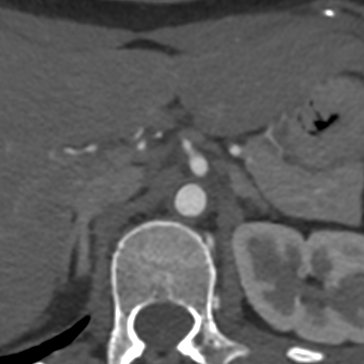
Axial CT angiography image of the abdomen.
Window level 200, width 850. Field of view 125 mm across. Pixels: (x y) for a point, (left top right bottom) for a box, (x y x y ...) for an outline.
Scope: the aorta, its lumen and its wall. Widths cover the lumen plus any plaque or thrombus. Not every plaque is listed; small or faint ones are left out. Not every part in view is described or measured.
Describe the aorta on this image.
Abdominal aorta (177 185 205 215): single lumen, without aneurysm or stenosis, measuring 11 by 10 mm.